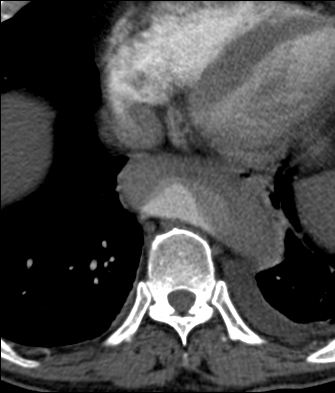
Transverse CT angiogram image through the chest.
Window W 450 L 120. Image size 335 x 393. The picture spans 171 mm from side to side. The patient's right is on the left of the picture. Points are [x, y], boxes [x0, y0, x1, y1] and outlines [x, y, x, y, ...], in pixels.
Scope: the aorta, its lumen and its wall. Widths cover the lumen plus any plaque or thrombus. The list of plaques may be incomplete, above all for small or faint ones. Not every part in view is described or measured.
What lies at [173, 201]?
True lumen of the descending aorta.
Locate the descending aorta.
Outline [146, 159, 176, 160, 202, 166, 208, 170, 215, 170, 243, 186, 264, 207, 278, 237, 279, 251, 277, 255, 266, 264, 259, 264, 224, 241, 214, 231, 186, 219, 148, 214, 131, 206, 122, 194, 123, 174, 134, 162].
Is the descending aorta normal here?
Dissected, with a true and a false lumen.
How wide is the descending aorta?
Seen along its length, about 29 mm in width.
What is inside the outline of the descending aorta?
True lumen: [173, 201], near 180 HU. False lumen: [233, 213], near 60 HU.